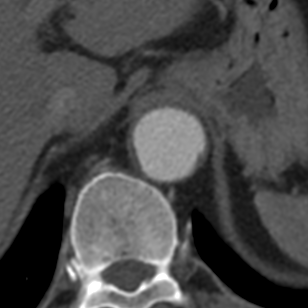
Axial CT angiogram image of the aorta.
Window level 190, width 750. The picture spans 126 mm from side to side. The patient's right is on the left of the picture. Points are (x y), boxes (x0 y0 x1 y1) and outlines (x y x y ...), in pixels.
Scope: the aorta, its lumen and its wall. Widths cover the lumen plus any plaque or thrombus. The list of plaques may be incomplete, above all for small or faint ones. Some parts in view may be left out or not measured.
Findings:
Aorta (134 104 204 180): mild dilatation, 31 x 29 mm. Non-calcified plaque or thrombus: (150 108), on the right anterior side.
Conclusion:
Mild dilatation of the aorta. Atherosclerosis, with non-calcified plaque or thrombus.